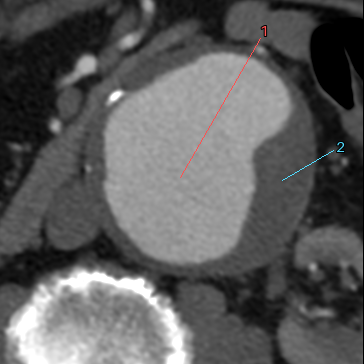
Transverse CT angiography image through the abdomen.
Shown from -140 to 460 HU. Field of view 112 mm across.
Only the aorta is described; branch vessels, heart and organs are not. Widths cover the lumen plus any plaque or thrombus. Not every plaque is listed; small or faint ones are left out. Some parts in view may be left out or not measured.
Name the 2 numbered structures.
1. Patent lumen of the abdominal aorta.
2. Non-calcified plaque or thrombus in the abdominal aorta.
Aneurysm of the abdominal aorta. Non-calcified plaque or thrombus.